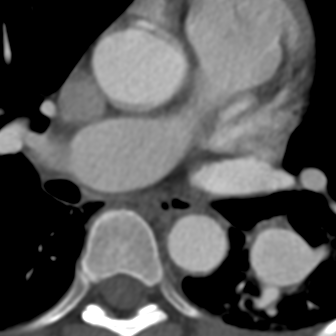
CT angiography of the chest, axial slice.
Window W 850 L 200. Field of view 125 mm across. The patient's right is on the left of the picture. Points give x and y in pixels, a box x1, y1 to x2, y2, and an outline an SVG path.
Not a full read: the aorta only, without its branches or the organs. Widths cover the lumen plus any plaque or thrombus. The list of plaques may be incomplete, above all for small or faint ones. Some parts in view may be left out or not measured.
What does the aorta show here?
Ascending aorta x1=94 y1=22 x2=186 y2=109: single lumen, without aneurysm or stenosis, about 34 mm across.
Descending thoracic aorta x1=167 y1=216 x2=226 y2=271: normal, diameter about 22 mm.